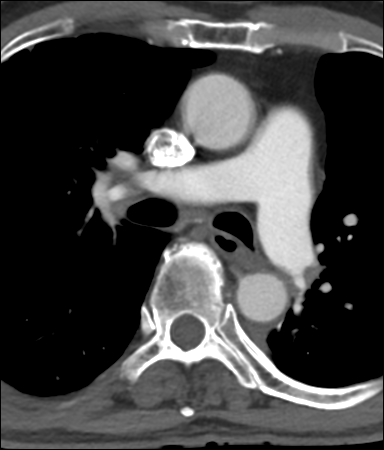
Axial CT angiogram image of the chest.
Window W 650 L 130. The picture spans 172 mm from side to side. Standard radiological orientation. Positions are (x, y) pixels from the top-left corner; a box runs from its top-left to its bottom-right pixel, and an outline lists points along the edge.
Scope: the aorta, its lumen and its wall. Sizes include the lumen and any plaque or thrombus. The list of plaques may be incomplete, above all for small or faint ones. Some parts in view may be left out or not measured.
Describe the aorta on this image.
Ascending aorta (186, 75)-(252, 147): not aneurysmal, dissected or narrowed, measuring 32 by 30 mm.
Descending aorta (239, 275)-(284, 320): no aneurysm, dissection or stenosis, diameter about 21 mm. Patent lumen: near 260 HU.